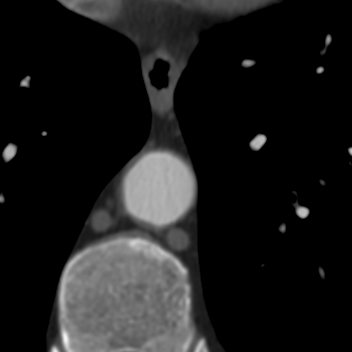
Axial CT angiogram image of the aorta.
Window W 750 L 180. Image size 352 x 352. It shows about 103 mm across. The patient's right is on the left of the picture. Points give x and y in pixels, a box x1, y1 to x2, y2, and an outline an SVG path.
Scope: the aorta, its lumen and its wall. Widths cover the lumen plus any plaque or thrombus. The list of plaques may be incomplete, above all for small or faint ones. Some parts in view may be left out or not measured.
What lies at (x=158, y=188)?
Patent lumen of the aorta.
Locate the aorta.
x1=126 y1=153 x2=191 y2=223.
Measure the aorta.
About 20 mm across.
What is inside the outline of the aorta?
Patent lumen: near 320 HU.
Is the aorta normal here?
No aneurysm, dissection or stenosis.